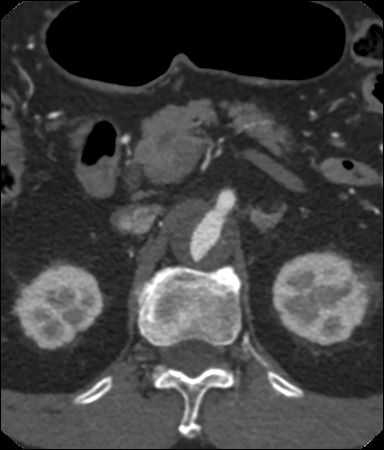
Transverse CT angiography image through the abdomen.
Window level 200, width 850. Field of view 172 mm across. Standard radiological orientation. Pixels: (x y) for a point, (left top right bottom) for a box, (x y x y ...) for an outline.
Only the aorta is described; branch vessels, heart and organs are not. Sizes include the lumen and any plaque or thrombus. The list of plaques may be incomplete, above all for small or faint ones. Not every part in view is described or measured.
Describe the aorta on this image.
Abdominal aorta (173 209 230 267): non-enhancing wall thickening beside a narrowed lumen, diameter about 27 mm. Lumen: outline (214 209 220 209 224 213 224 221 216 241 195 260 191 254 192 236 206 214), taking 35% of the vessel's area, about 400 HU. Wall thickening: (183 233), on the right side; (225 231), on the left side.